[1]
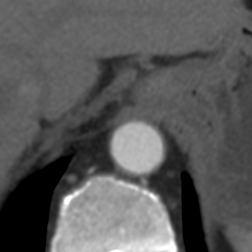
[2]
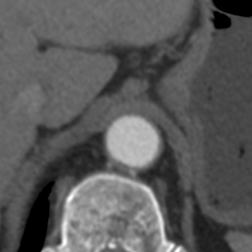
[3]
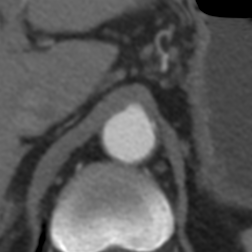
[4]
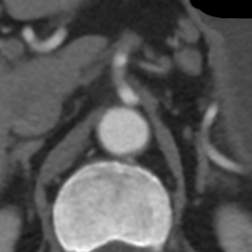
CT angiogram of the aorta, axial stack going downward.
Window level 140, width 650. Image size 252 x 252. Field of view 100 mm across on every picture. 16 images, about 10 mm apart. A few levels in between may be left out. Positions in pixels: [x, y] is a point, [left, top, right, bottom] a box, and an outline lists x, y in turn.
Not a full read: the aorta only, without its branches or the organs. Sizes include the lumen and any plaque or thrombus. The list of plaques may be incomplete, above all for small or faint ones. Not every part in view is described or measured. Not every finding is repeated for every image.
Image 3. Aorta [99, 103, 157, 165]: not aneurysmal, dissected or narrowed, measuring 25 by 23 mm.
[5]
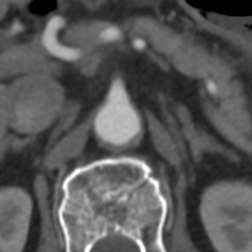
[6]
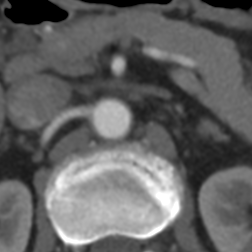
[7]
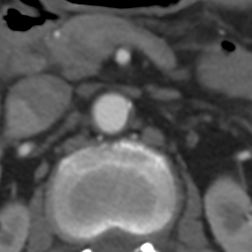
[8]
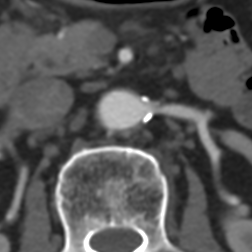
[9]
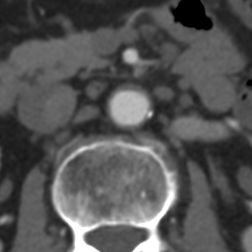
Image 6. Abdominal aorta [89, 96, 133, 141]: no aneurysm, dissection or stenosis, measuring 20 by 18 mm.
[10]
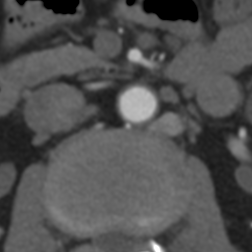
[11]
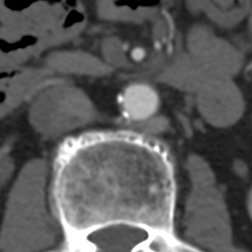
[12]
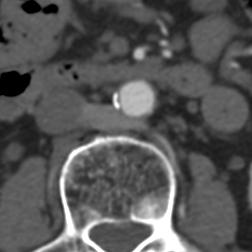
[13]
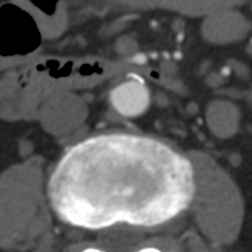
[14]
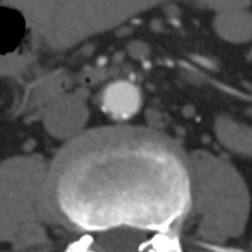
Image 12. Abdominal aorta [116, 78, 157, 119]: not aneurysmal, dissected or narrowed, about 17 mm across.
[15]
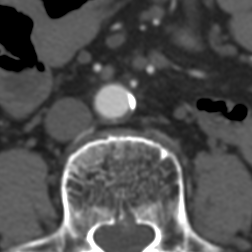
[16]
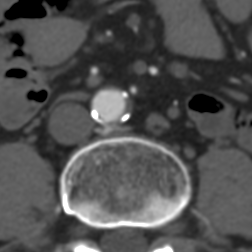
Image 16. Abdominal aorta [89, 86, 130, 129]: not aneurysmal, dissected or narrowed, measuring 18 by 17 mm. Wall calcification: [126, 117], along the left posterior wall.
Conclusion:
No aneurysm, dissection or stenosis on these images. Atherosclerosis, with calcified plaque.